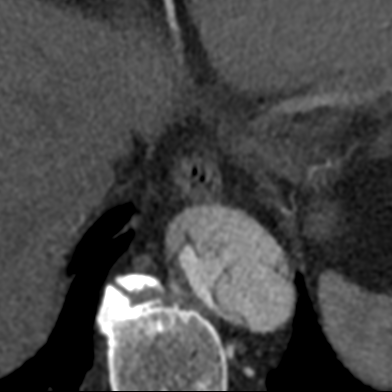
Axial CT angiogram image of the chest.
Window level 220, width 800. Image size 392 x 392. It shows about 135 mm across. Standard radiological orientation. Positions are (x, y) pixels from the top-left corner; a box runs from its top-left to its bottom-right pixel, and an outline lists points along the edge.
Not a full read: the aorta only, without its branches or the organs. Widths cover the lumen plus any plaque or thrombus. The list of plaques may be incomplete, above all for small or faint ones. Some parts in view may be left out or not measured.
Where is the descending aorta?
(172, 207)-(292, 331).
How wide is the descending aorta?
Short axis about 32 mm (oblique cut).
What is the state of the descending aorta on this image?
Dissection.
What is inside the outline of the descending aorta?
True lumen: outline (186, 244) (198, 258) (202, 254) (214, 254) (217, 258) (227, 247) (235, 251) (235, 264) (225, 266) (210, 289) (212, 301) (222, 309) (221, 314) (207, 307) (193, 291) (180, 264) (180, 252), on the right side. False lumen: outline (202, 207) (241, 213) (280, 248) (282, 260) (272, 270) (290, 284) (292, 303) (272, 329) (254, 331) (243, 315) (238, 321) (229, 319) (230, 312) (221, 307) (217, 287) (223, 277) (230, 282) (236, 250) (227, 239) (216, 248) (205, 241) (199, 244) (182, 227) (186, 212), along the left wall, near 270 HU.